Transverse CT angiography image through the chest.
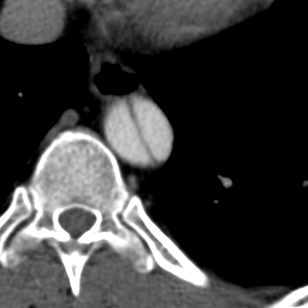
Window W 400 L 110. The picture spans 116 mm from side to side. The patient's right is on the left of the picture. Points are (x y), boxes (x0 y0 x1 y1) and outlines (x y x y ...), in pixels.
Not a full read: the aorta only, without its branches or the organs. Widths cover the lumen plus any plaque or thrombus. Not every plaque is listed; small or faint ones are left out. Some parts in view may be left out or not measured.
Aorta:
Descending aorta (106 99 171 162): dissection, about 23 mm wide, cut at a slant. True lumen: outline (133 99 154 104 167 122 171 140 169 153 163 159 157 160 150 153 140 129 141 122 135 116), along the left wall, about 210 HU. False lumen: (126 143), on the right side, near 210 HU.
IMPRESSION
Dissection of the descending aorta.